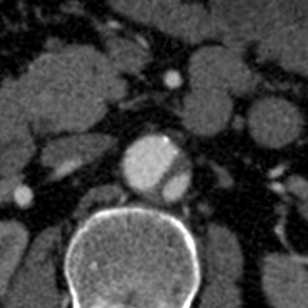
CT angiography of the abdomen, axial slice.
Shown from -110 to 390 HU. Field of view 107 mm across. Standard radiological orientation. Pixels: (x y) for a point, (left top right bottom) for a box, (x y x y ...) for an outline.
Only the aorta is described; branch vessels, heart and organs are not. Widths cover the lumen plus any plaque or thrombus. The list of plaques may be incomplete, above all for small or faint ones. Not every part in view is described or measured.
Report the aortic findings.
Abdominal aorta outline (150 136 166 136 182 154 189 169 187 187 180 196 168 202 150 200 125 173 127 151 137 141): dissected, with a true and a false lumen, measuring 25 by 20 mm. True lumen: outline (150 136 173 145 173 158 152 187 139 189 128 180 125 159 127 151 137 141), on the right anterior side. False lumen: outline (181 174 187 176 183 191 174 198 167 198 163 194 165 186), on the left posterior side, near 220 HU. Non-calcified wall material: outline (177 155 183 157 189 172 175 175 164 186 165 202 150 200 144 191 159 181), on the left posterior side. Calcified plaque: (165 139), on the anterior side.